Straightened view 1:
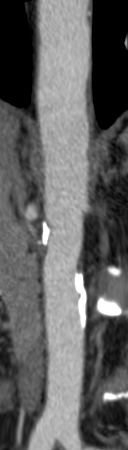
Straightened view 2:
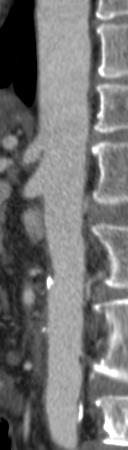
CT angiogram: the aorta straightened along its center line, two perpendicular views.
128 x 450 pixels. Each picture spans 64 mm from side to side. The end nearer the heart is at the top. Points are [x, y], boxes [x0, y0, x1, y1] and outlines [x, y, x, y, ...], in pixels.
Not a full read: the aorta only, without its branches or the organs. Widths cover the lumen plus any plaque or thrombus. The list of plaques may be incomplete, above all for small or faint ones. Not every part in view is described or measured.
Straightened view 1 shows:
Aorta from the descending thoracic part to the abdominal part outline [40, 0, 92, 1, 88, 207, 84, 251, 78, 253, 86, 290, 83, 409, 80, 440, 65, 449, 30, 443, 46, 403, 49, 364, 40, 275, 46, 176, 35, 80]: single lumen, without aneurysm or stenosis, greatest width here about 26 mm. Non-calcified wall material: [80, 263]; [89, 18]; [89, 105]. Calcified plaque: [45, 236]; [79, 284].
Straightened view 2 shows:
Aorta from the descending thoracic part to the abdominal part outline [38, 0, 88, 0, 93, 15, 81, 197, 88, 241, 79, 449, 56, 449, 46, 411, 44, 276, 52, 261, 44, 261, 42, 242]: single lumen, without aneurysm or stenosis, greatest width here about 26 mm. Non-calcified wall material: [46, 249]; [49, 269]. Calcified plaque: [49, 281]; [80, 414].
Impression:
No aneurysm, dissection or stenosis here. Atherosclerosis, with calcified plaque and non-calcified plaque or thrombus.